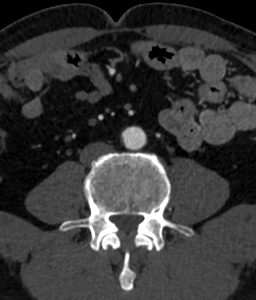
Transverse CT angiogram image through the abdomen.
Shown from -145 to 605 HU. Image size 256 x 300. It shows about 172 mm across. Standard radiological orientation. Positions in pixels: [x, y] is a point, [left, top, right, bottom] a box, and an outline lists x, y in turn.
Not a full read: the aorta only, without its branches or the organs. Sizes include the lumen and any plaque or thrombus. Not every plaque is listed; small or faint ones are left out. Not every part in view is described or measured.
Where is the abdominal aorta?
[123, 127, 145, 148].
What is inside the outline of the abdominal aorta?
Contrast-filled lumen: near 360 HU.
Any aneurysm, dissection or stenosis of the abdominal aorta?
Single lumen, without aneurysm or stenosis.
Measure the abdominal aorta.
16 x 15 mm.